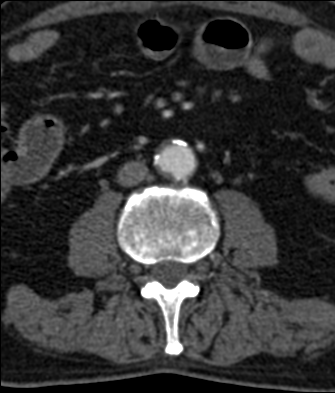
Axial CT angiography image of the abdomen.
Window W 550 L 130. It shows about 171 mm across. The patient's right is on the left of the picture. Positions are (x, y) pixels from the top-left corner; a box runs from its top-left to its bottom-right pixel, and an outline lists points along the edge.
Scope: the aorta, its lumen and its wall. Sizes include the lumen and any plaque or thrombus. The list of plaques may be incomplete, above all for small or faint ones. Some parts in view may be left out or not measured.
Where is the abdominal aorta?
(155, 139)-(194, 180).
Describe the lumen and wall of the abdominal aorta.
Patent lumen: outline (171, 145) (189, 148) (194, 157) (194, 167) (184, 179) (176, 180) (171, 172) (163, 171) (157, 164) (161, 152), about 240 HU. Non-calcified wall material: (162, 146), on the right anterior side; outline (156, 165) (163, 172) (170, 173) (174, 179) (168, 180) (162, 177) (157, 172), on the right posterior side. Wall calcification: (157, 157), on the right side; (180, 142), on the anterior side.
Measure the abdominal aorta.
22 x 20 mm.
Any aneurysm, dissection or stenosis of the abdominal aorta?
No aneurysm, dissection or stenosis.